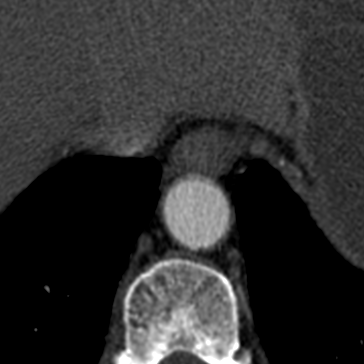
Transverse CT angiogram image through the aorta.
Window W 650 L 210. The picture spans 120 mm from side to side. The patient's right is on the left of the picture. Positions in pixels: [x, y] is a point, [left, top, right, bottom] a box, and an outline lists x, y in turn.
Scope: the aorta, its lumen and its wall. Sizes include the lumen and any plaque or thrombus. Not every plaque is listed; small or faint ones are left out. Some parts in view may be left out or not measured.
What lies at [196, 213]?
Contrast-filled lumen of the aorta.
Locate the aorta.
Outline [189, 175, 212, 177, 226, 189, 232, 201, 230, 228, 217, 243, 205, 249, 183, 247, 168, 234, 162, 222, 164, 195, 176, 181].
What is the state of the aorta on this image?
No aneurysm, dissection or stenosis.
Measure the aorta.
About 24 mm across.
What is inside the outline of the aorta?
Contrast-filled lumen: [196, 213].